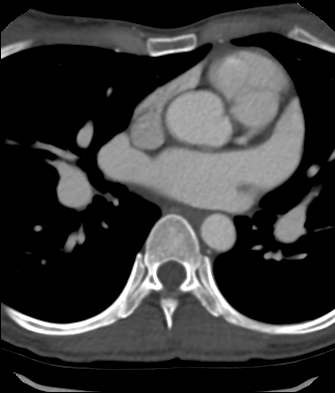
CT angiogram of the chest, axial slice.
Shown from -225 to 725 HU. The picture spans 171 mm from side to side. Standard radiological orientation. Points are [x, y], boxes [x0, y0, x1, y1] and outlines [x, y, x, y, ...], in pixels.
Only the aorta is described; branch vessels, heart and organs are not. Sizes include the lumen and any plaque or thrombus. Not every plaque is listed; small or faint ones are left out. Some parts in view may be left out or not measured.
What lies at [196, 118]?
Lumen of the ascending aorta.
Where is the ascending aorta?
Outline [187, 92, 211, 92, 220, 99, 223, 113, 231, 123, 231, 134, 226, 140, 215, 140, 209, 144, 190, 143, 179, 139, 169, 131, 166, 124, 168, 107, 177, 97].
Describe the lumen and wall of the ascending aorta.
Lumen: about 390 HU.
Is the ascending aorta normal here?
Single lumen, without aneurysm or stenosis.
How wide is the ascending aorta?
Short axis about 27 mm (oblique cut).
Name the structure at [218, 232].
Lumen of the descending aorta.
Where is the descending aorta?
Outline [213, 214, 224, 215, 233, 226, 233, 240, 226, 249, 212, 248, 203, 239, 202, 224, 208, 216].
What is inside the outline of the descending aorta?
Lumen: about 400 HU.
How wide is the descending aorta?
19 x 16 mm.
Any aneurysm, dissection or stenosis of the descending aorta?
Unremarkable.